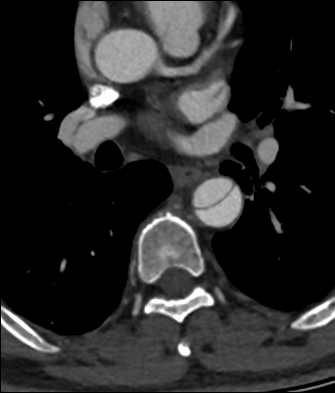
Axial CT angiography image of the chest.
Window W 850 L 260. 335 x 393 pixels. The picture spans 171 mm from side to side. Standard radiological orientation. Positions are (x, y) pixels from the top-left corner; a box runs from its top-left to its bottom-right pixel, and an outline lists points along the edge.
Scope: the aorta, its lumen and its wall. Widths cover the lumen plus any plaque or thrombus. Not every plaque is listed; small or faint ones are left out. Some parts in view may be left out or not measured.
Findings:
Proximal ascending aorta (96, 31)-(159, 82): not aneurysmal, dissected or narrowed, about 27 mm wide, cut at a slant. Lumen: near 380 HU.
Descending aorta (193, 177)-(241, 227): dissection, about 26 mm across. True lumen: outline (217, 177) (228, 178) (232, 182) (228, 193) (219, 202) (212, 205) (194, 206) (195, 189) (206, 179), on the right anterior side. False lumen: outline (232, 185) (236, 185) (241, 194) (241, 209) (237, 217) (231, 223) (220, 227) (204, 224) (195, 215) (195, 207) (208, 207) (219, 203) (229, 193), along the left posterior wall, about 420 HU.
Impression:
Dissection of the descending aorta. The ascending aorta is spared here and on the rest of the scan: Stanford type B.